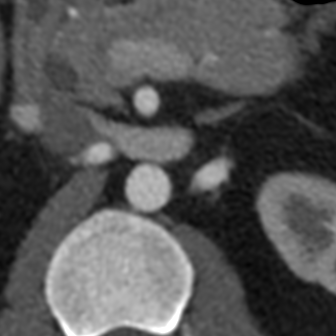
CT angiogram of the abdomen, axial slice.
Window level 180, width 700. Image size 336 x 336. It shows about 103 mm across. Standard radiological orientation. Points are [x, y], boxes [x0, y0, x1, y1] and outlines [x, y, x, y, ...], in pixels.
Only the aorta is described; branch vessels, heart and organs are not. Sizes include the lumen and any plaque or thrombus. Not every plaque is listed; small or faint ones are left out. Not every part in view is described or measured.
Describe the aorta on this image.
Abdominal aorta [128, 167, 167, 208]: normal, measuring 13 by 12 mm. Patent lumen: near 320 HU.